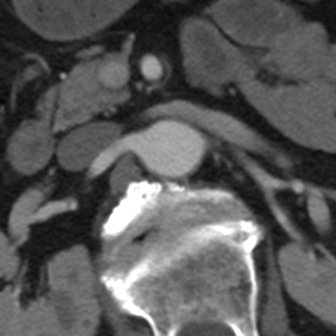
Transverse CT angiography image through the abdomen.
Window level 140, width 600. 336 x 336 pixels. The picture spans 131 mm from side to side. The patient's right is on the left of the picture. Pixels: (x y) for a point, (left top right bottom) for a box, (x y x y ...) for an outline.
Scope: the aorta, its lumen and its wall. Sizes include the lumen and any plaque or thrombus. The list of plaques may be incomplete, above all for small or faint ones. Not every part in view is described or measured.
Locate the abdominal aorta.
(138 122 199 174).
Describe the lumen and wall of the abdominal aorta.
Patent lumen: near 220 HU.
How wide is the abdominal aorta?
Measuring 24 by 21 mm.
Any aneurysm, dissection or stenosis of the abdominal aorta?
Single lumen, without aneurysm or stenosis.